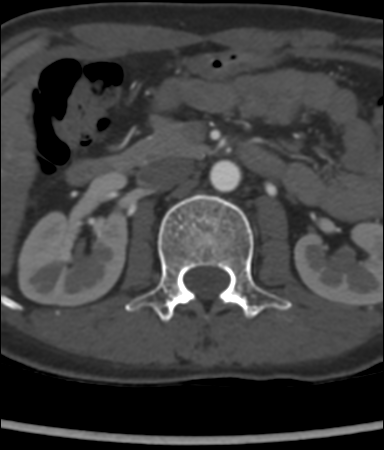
Axial CT angiogram image of the abdomen.
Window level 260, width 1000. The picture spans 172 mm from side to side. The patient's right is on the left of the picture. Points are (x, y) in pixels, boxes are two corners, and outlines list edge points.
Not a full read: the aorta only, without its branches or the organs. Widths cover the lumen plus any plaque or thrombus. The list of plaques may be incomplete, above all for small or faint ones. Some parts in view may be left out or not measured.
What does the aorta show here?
[{"segment": "abdominal aorta", "location": "outline (220, 161) (229, 161) (239, 170) (237, 184) (228, 191) (217, 189) (210, 179) (212, 168)", "finding": "normal", "size": "diameter about 14 mm", "patent lumen": "about 450 HU"}]